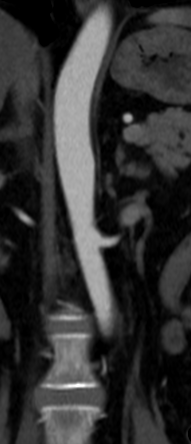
CT angiogram of the abdomen, coronal view.
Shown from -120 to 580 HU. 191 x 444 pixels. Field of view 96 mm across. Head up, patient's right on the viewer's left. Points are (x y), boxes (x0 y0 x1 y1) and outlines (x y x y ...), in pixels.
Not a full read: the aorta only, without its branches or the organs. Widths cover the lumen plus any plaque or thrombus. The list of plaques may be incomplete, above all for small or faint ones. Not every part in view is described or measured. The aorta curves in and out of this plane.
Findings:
Aorta from the descending thoracic part to the abdominal part outline (98 7 107 7 111 26 89 105 89 138 95 163 93 173 94 226 100 232 102 239 100 254 104 263 113 310 110 331 100 326 77 256 75 238 59 175 53 129 54 95 58 77 84 23): no aneurysm, dissection or stenosis, greatest width here about 18 mm.
Impression:
No aneurysm, dissection or stenosis here.